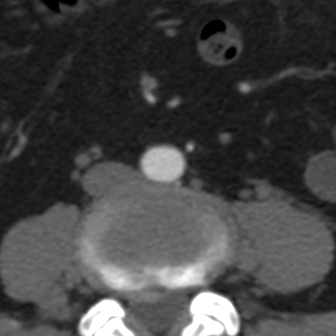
Axial CT angiography image of the abdomen.
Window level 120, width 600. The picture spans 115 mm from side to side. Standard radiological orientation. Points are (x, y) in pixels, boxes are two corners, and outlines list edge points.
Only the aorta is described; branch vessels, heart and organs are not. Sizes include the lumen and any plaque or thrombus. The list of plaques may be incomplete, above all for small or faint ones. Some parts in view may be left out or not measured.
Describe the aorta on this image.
Abdominal aorta outline (159, 148) (174, 150) (180, 156) (181, 170) (171, 180) (155, 180) (143, 169) (145, 156): no aneurysm, dissection or stenosis, 14 x 11 mm.